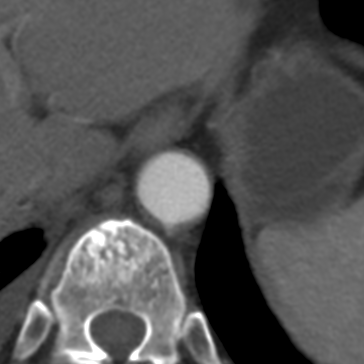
CT angiogram of the aorta, axial slice.
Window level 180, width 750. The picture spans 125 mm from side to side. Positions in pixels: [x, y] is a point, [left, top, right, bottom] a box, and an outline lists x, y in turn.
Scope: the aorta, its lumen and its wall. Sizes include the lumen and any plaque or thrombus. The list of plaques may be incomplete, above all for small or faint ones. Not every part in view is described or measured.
Findings:
Aorta [139, 154, 207, 222]: no aneurysm, dissection or stenosis, about 23 mm across.
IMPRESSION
No aneurysm, dissection or stenosis here.